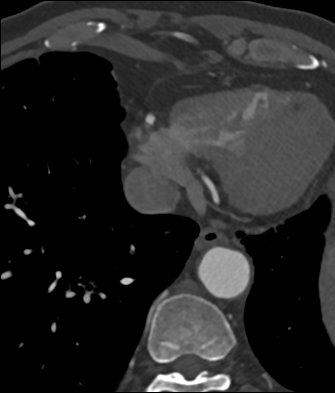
CT angiography of the chest, axial slice.
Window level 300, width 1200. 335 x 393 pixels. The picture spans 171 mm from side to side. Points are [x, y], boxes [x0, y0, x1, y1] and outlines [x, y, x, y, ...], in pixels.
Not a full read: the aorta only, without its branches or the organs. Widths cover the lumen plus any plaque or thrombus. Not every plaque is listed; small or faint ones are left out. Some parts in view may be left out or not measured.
Aorta:
Descending thoracic aorta [199, 248, 248, 296]: not aneurysmal, dissected or narrowed, measuring 26 by 24 mm.
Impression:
No aneurysm, dissection or stenosis here.